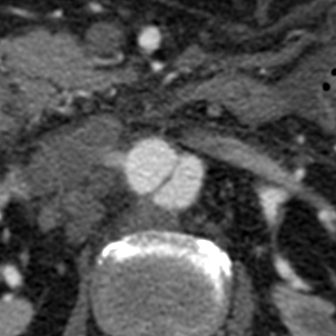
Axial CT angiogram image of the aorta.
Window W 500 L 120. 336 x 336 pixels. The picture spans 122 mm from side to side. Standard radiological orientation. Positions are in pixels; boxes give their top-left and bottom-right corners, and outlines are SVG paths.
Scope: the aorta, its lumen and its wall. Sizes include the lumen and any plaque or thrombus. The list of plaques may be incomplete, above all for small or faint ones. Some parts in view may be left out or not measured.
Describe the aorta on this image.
Aorta: outline M152 136H159L179 153H187L195 159L200 172V187L188 206L162 209L148 202L136 185L127 163V153L142 138Z
- finding: dissection
- size: 30 x 22 mm
- true lumen: outline M152 136H159L181 157L153 197L140 192L127 162L129 151L143 138Z, on the right anterior side, about 250 HU
- false lumen: (x=181, y=188), on the left posterior side, near 240 HU